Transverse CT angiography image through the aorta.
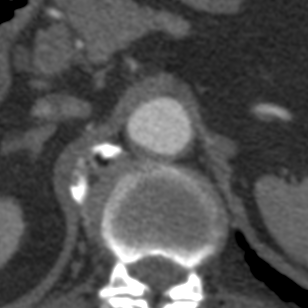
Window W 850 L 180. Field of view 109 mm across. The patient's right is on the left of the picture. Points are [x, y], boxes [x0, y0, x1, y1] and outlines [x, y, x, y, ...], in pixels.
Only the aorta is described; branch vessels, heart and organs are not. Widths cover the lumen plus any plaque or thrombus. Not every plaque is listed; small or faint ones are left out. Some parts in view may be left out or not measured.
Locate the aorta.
[128, 99, 189, 153].
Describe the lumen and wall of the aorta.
Contrast-filled lumen: about 320 HU.
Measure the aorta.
About 21 mm across.
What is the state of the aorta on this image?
No aneurysm, dissection or stenosis.